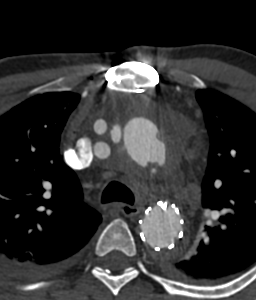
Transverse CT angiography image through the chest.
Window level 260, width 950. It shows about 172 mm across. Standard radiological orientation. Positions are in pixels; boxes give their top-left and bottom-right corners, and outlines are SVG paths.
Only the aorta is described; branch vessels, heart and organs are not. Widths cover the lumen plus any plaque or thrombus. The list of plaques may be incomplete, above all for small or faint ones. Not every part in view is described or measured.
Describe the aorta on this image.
Ascending aorta: x1=123 y1=117 x2=165 y2=169
- finding: single lumen, without aneurysm or stenosis
- size: about 26 mm wide, cut at a slant
- contrast-filled lumen: near 390 HU
Descending aorta: x1=141 y1=206 x2=189 y2=259
- finding: dissection
- size: short axis about 31 mm (oblique cut)
- true lumen: (x=163, y=228), on the right anterior side
- non-calcified plaque or thrombus: (x=180, y=247), along the left posterior wall, about 50 HU
Bright stent struts ring the lumen.